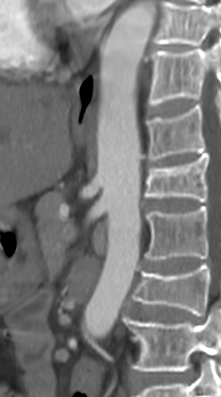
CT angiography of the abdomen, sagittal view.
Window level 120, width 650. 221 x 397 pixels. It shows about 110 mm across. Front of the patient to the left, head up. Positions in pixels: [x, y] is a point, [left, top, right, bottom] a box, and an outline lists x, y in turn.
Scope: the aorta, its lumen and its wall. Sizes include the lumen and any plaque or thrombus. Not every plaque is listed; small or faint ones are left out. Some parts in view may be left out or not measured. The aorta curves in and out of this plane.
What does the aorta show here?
Aorta from the descending thoracic part to the abdominal part outline [137, 4, 153, 7, 148, 37, 134, 70, 132, 91, 139, 153, 137, 260, 115, 318, 103, 333, 93, 333, 87, 325, 87, 306, 99, 285, 110, 247, 110, 214, 104, 209, 104, 189, 98, 173, 98, 136, 104, 100, 103, 52, 118, 19]: not aneurysmal, dissected or narrowed, up to about 20 mm wide on this picture.